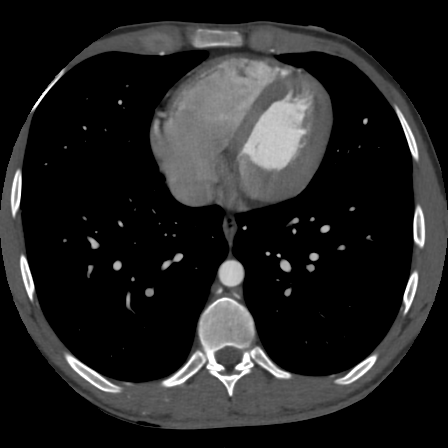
Axial CT image of the chest.
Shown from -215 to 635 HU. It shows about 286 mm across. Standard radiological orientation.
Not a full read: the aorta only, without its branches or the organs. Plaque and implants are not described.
The image passes through the descending thoracic aorta.
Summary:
Arterial phase. Attenuation in the aorta is near 440 HU. Normal aorta.